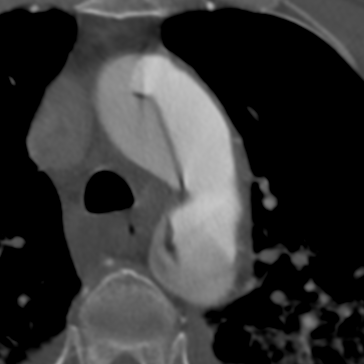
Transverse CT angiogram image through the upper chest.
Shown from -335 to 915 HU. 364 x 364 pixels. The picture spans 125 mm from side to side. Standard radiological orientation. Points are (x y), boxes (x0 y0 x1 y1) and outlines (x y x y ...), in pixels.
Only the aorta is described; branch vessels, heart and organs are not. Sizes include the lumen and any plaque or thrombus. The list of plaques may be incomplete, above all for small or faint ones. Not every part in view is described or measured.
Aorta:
Aortic arch (97 54 239 300): dissected, with a true and a false lumen, seen along its length, about 35 mm in width. True lumen: outline (148 54 172 58 180 70 207 93 229 128 239 220 235 223 235 259 227 264 227 275 222 274 216 249 203 236 195 230 173 234 169 213 191 196 185 189 164 117 147 93 130 92 127 88 136 72 132 59). False lumen: outline (121 58 126 58 135 67 126 88 137 101 139 111 143 104 155 111 163 148 172 159 173 179 127 156 101 120 99 109 103 107 99 101 99 84 109 66); outline (182 231 195 231 203 237 215 249 221 275 231 277 225 292 215 300 195 300 185 292 183 253 177 247 177 236).
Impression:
Dissection of the aortic arch.